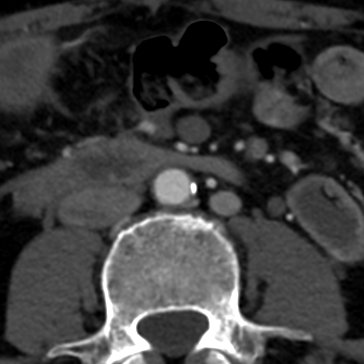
Axial CT angiography image of the abdomen.
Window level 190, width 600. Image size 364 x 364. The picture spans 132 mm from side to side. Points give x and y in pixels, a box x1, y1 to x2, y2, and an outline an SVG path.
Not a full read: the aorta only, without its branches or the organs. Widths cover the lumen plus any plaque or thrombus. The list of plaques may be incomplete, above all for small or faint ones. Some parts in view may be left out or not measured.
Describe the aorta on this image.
Abdominal aorta outline M169 170L182 172L191 183V193L180 202H163L156 195L157 178Z: no aneurysm, dissection or stenosis, 13 x 12 mm.